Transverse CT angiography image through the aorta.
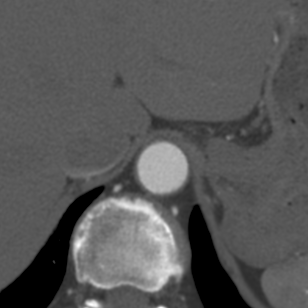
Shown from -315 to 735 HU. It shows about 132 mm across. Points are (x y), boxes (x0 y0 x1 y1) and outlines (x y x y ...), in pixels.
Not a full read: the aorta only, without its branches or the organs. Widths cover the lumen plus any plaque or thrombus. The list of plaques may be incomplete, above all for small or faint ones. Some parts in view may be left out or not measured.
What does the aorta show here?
Aorta (139 143 186 192): single lumen, without aneurysm or stenosis, 22 x 20 mm.